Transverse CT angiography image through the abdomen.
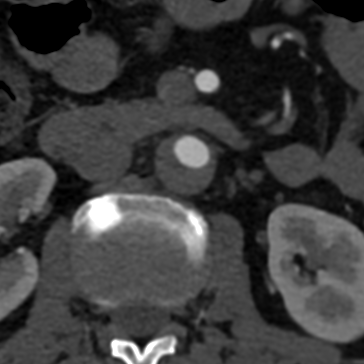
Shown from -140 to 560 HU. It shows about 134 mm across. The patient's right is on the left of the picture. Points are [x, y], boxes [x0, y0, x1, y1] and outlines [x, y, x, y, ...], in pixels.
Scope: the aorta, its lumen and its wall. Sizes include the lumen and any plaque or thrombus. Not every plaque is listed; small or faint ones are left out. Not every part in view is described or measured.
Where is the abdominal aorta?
[158, 135, 213, 191].
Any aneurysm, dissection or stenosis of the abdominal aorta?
Dissection, with two lumens.
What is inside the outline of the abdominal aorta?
True lumen: [191, 151], on the left anterior side. False lumen: [180, 176], along the right posterior wall, near 60 HU.
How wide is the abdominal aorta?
Measuring 22 by 21 mm.